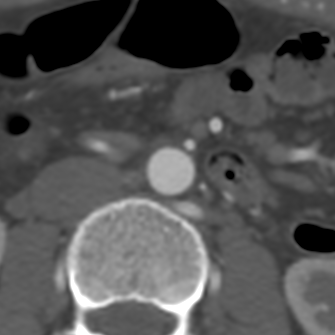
CT angiogram of the abdomen, axial slice.
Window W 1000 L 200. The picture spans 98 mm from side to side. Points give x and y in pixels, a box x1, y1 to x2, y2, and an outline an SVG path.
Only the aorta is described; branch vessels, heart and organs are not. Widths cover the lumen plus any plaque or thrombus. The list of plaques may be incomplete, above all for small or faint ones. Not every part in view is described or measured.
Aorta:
Abdominal aorta outline M164 149L180 151L192 165L190 182L177 192H162L149 177L152 158Z: not aneurysmal, dissected or narrowed, about 13 mm across. Contrast-filled lumen: near 390 HU.
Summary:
No aneurysm, dissection or stenosis here.